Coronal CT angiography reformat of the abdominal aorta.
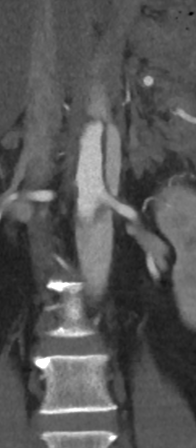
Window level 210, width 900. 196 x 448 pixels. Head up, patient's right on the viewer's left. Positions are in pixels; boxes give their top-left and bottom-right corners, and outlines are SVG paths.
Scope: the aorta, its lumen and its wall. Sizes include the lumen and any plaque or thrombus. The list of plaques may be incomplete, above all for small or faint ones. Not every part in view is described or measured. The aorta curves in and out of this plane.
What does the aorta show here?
Abdominal aorta x1=75 y1=121 x2=123 y2=283: dissection. True lumen: outline M96 121H100L103 132L100 144L101 177L106 191L104 197L113 198L123 207L117 210L106 201L99 200L98 206L86 218L80 216L77 209L79 197L76 180L77 168L81 138L86 131V126Z. False lumen: outline M97 219L102 222L109 221L111 224L109 261L108 268L104 271V281L90 283L86 276V273L90 271L87 267H83L80 257L83 253L78 244L79 239L84 237L77 233L79 231L85 232L86 228L93 225Z; outline M110 125L115 127L119 143L118 175L115 187L117 191L115 194L111 192L106 175V156L109 146L107 132Z.